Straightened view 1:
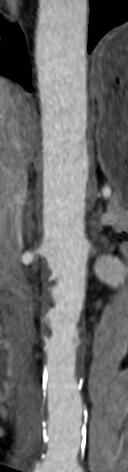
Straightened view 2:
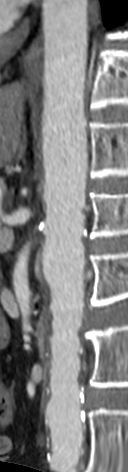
Straightened (curved planar) CT angiography reformats of the aorta in two planes at right angles.
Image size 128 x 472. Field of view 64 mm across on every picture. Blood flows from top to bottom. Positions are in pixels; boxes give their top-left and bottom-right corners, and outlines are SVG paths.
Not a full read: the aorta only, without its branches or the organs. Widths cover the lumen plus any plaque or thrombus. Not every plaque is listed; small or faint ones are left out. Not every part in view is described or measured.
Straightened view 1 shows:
[{"segment": "aorta from the descending thoracic part to the abdominal part", "location": "x1=32 y1=0 x2=88 y2=471", "finding": "no aneurysm, dissection or stenosis", "size": "greatest width here about 24 mm", "non-calcified plaque or thrombus": "(x=45, y=329); (x=47, y=302); (x=80, y=365)", "wall calcification": "(x=45, y=378); (x=45, y=438); (x=79, y=386); (x=83, y=444)"}]
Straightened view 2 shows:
[{"segment": "aorta from the descending thoracic part to the abdominal part", "location": "x1=41 y1=0 x2=90 y2=471", "finding": "single lumen, without aneurysm or stenosis", "size": "greatest width here about 22 mm", "non-calcified plaque or thrombus": "(x=47, y=314); (x=82, y=378)", "wall calcification": "(x=81, y=395); (x=83, y=415); (x=85, y=232)"}]
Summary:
No aneurysm, dissection or stenosis here. Atherosclerosis, with calcified and non-calcified wall material.